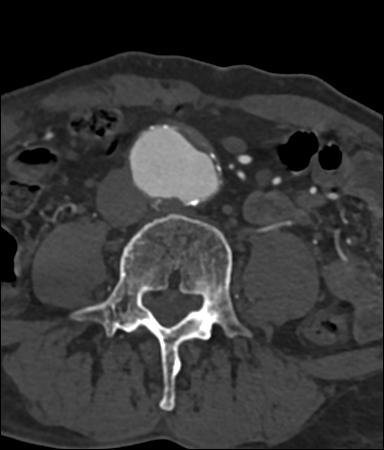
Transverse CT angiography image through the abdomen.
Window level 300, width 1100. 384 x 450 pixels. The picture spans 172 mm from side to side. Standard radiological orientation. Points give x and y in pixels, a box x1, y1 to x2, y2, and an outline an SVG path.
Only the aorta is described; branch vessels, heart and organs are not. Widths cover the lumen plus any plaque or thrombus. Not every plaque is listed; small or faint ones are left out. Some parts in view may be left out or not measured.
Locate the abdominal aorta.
Outline M162 123H177L194 132L221 164V185L206 200L195 206L156 201L145 195L132 180L129 153L135 137L143 129Z.
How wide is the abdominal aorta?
44 x 35 mm.
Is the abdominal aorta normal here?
Aneurysmal.
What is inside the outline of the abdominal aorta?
Contrast-filled lumen: about 420 HU. Non-calcified plaque or thrombus: outline M188 130L194 132L206 144L208 152L197 149L184 136Z, on the left anterior side, about 80 HU. Calcified plaque: (x=165, y=127), on the anterior side; (x=194, y=202), along the left posterior wall; (x=212, y=155), along the left wall.